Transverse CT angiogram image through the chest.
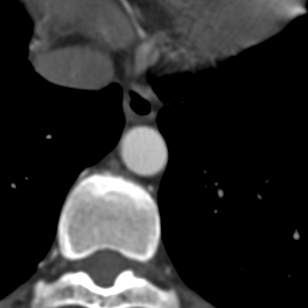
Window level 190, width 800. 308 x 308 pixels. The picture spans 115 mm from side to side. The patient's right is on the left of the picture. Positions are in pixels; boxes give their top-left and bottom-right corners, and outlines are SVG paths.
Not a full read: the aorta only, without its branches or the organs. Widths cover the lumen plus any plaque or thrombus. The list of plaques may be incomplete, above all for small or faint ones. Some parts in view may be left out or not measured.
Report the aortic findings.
Descending thoracic aorta x1=123 y1=127 x2=165 y2=173: no aneurysm, dissection or stenosis, 18 x 16 mm.